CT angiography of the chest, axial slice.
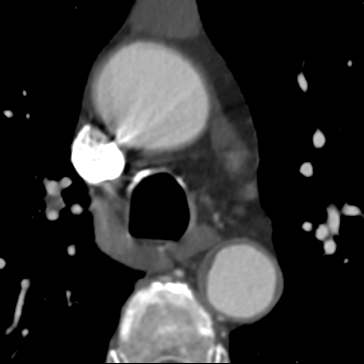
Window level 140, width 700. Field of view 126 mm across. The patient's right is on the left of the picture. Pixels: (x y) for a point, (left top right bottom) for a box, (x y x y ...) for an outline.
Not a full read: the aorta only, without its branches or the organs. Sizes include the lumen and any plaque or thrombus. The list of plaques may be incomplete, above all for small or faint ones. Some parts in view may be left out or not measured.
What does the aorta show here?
Ascending aorta: (100 46 205 145)
- finding: borderline in width, below aneurysm size; no dissection or stenosis
- size: 39 x 34 mm
Descending thoracic aorta: (202 239 280 317)
- finding: not aneurysmal, dissected or narrowed
- size: 27 x 27 mm
- contrast-filled lumen: outline (234 246 247 246 258 252 274 273 270 299 251 315 231 315 218 309 208 293 210 272 219 253 222 250 230 252)
- non-calcified wall material: (209 264), on the right side; outline (235 239 262 244 274 256 278 268 273 269 258 251 247 245 221 248 221 244), along the left anterior wall